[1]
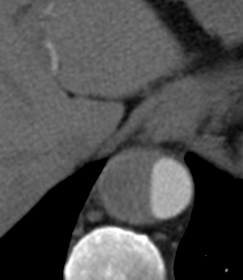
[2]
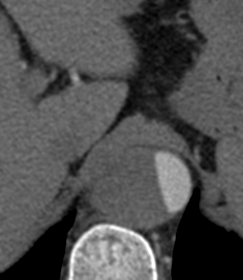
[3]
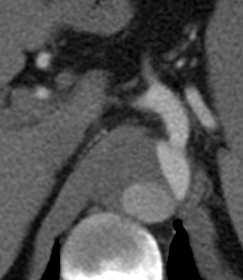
CT angiogram of the aorta, axial stack going downward.
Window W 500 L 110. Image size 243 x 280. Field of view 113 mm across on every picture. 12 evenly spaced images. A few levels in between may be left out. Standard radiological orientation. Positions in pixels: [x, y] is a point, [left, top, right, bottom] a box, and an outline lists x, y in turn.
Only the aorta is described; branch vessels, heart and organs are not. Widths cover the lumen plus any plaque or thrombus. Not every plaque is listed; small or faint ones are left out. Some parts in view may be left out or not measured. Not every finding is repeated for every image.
Image 3. Abdominal aorta [100, 139, 189, 221]: dissection, 44 x 38 mm. True lumen: [173, 162], along the left anterior wall. False lumen: [147, 202], on the posterior side, about 110 HU. Non-calcified wall material: [133, 163], on the right anterior side.
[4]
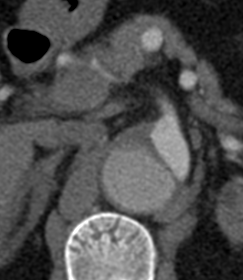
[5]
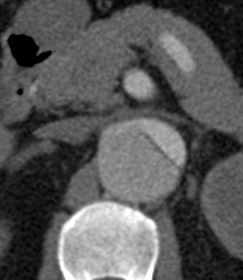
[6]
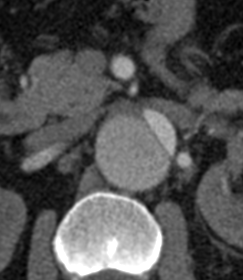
Image 6. Abdominal aorta [97, 110, 181, 189]: dissection, with two lumens, 40 x 36 mm. True lumen: [159, 123], along the left anterior wall. False lumen: [129, 154], about 120 HU.
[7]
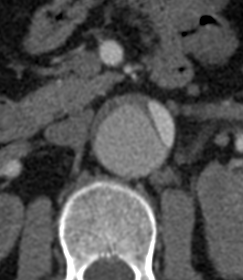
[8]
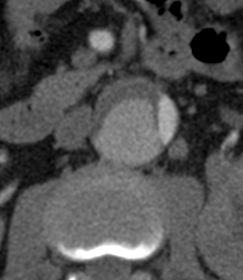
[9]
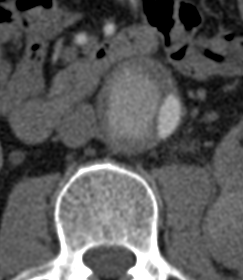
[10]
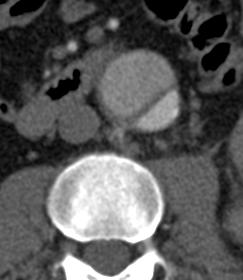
Image 8. Abdominal aorta [94, 78, 176, 168]: dissection, diameter about 40 mm. True lumen: [166, 117], along the left wall. False lumen: [122, 131], along the right posterior wall, near 120 HU. Non-calcified wall material: [122, 91], along the anterior wall.
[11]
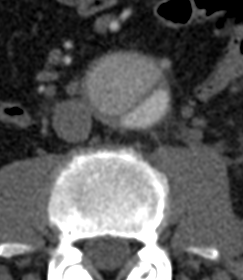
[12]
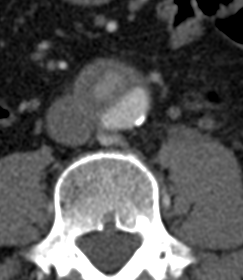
Image 11. Abdominal aorta [87, 54, 168, 127]: dissection, with two lumens, short axis about 34 mm (oblique cut). True lumen: [149, 111], along the left posterior wall. False lumen: [117, 83], on the right anterior side, about 110 HU. Non-calcified wall material: [114, 120], on the right posterior side; [150, 90], on the left side.
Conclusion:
Dissection of the abdominal aorta, seen from images 1 to 12, widest on image 5 (short axis about 40 mm). Aortic wall calcification.